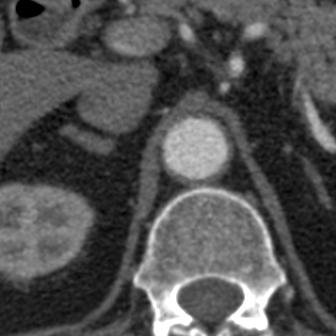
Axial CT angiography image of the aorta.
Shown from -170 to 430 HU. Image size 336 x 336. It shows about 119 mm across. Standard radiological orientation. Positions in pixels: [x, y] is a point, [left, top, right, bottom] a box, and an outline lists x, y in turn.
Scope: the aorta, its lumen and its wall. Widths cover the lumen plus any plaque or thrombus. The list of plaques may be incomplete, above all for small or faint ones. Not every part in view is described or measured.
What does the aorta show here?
[{"segment": "aorta", "location": "outline [187, 115, 211, 118, 222, 127, 229, 141, 226, 166, 218, 176, 202, 184, 177, 180, 164, 167, 160, 157, 164, 132, 172, 122]", "finding": "not aneurysmal, dissected or narrowed", "size": "measuring 25 by 25 mm", "contrast-filled lumen": "outline [189, 117, 208, 118, 214, 122, 227, 145, 227, 155, 220, 168, 205, 178, 189, 178, 176, 173, 164, 159, 164, 140, 168, 130], about 250 HU"}]